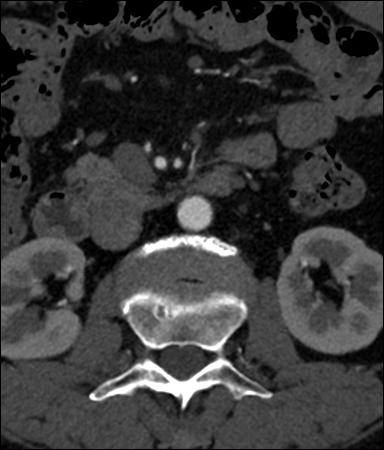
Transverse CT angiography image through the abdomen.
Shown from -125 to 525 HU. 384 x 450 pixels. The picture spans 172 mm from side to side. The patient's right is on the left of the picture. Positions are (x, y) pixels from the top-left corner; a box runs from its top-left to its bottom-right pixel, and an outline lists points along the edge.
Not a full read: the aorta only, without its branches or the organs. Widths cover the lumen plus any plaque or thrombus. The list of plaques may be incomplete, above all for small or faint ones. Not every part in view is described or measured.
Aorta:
Abdominal aorta outline (192, 198) (203, 200) (209, 210) (209, 221) (201, 227) (191, 227) (180, 219) (183, 203): single lumen, without aneurysm or stenosis, 14 x 13 mm. Contrast-filled lumen: about 300 HU.
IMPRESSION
No aneurysm, dissection or stenosis here.